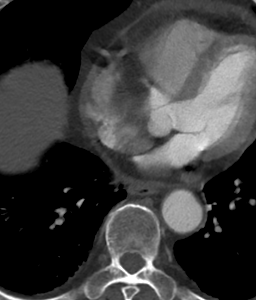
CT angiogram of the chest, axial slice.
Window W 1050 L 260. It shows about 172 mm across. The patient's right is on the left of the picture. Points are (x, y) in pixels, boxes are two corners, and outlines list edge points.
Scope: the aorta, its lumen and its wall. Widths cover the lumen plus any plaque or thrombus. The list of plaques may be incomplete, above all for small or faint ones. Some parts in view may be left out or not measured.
Findings:
Descending thoracic aorta (162, 190)-(201, 231): not aneurysmal, dissected or narrowed, about 27 mm across.
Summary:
No aneurysm, dissection or stenosis here.